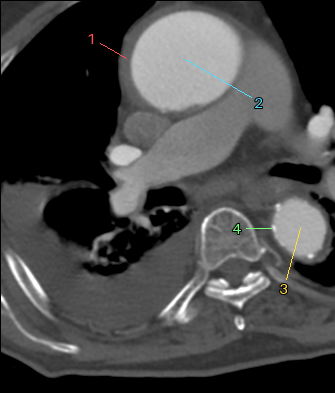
CT angiogram of the chest, axial slice.
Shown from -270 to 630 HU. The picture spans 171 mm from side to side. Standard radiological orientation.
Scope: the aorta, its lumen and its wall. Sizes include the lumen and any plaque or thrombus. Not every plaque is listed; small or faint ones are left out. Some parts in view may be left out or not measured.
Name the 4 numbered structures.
1. Non-calcified wall material in the ascending aorta.
2. Patent lumen of the ascending aorta.
3. Patent lumen of the descending thoracic aorta.
4. Wall calcification in the descending thoracic aorta.
Aneurysm of the ascending aorta. Mild dilatation of the descending thoracic aorta. Calcified plaque and non-calcified plaque or thrombus.